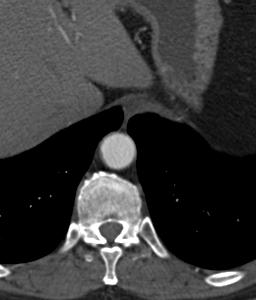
CT angiogram of the chest, axial slice.
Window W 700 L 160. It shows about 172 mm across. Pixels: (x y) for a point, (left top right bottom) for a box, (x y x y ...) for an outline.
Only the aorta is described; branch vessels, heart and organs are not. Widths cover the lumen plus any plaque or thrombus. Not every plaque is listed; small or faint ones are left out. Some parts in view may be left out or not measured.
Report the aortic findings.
Descending aorta outline (114 133 128 136 134 145 134 156 127 165 121 168 110 167 100 156 100 146 102 142 106 137): not aneurysmal, dissected or narrowed, 24 x 24 mm. Lumen: near 300 HU.